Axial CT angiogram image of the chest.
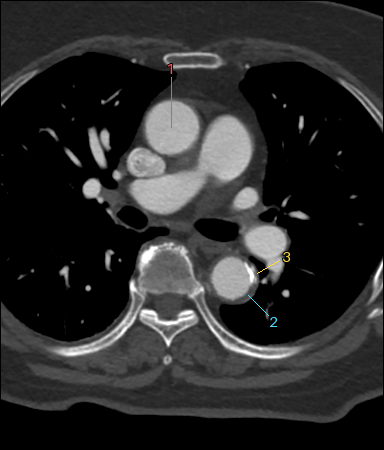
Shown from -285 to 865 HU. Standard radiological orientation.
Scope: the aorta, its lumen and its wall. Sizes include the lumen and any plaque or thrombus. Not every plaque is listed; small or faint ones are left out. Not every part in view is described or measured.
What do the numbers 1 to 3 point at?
1. Lumen of the ascending aorta.
2. Non-calcified plaque or thrombus in the descending aorta.
3. Calcified plaque in the descending aorta.
No aneurysm, dissection or stenosis here. Atherosclerosis, with calcified plaque and non-calcified plaque or thrombus.